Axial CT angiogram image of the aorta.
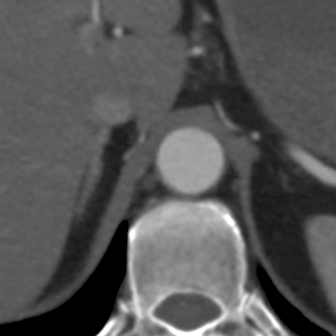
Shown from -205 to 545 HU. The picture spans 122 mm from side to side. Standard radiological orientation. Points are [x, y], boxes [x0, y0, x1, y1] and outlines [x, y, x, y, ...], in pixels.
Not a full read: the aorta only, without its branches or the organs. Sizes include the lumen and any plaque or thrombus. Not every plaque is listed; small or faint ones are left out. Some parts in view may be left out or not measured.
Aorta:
Aorta [159, 129, 221, 193]: not aneurysmal, dissected or narrowed, about 23 mm across.
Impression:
No aneurysm, dissection or stenosis here.